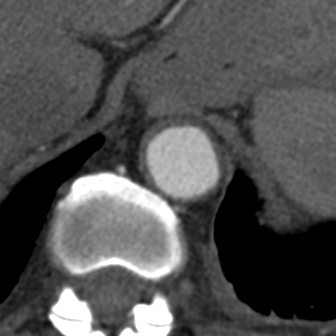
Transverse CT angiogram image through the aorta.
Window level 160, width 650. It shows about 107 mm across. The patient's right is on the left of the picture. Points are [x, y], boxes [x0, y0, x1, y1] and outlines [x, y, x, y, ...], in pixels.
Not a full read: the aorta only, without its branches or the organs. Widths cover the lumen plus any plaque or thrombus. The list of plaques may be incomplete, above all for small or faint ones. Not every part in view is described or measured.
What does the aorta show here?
Aorta: [141, 119, 228, 202]
- finding: non-enhancing wall thickening beside the lumen
- size: measuring 30 by 24 mm
- lumen: [182, 161], taking 70% of the vessel's area, near 290 HU
- wall thickening: outline [168, 119, 186, 119, 189, 125, 166, 128, 144, 145, 145, 136], along the right anterior wall; outline [209, 135, 226, 151, 228, 174, 224, 185, 211, 198, 191, 202, 190, 197, 205, 192, 219, 178], along the left wall